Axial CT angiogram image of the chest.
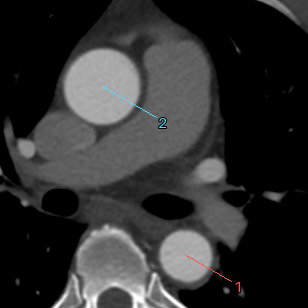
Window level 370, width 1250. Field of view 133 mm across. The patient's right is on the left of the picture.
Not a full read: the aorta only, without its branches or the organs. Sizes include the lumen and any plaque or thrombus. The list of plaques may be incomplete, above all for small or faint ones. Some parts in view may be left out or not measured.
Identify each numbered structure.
1. Patent lumen of the descending aorta.
2. Patent lumen of the ascending aorta.
No aneurysm, dissection or stenosis here.